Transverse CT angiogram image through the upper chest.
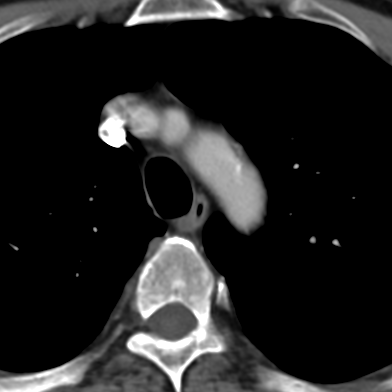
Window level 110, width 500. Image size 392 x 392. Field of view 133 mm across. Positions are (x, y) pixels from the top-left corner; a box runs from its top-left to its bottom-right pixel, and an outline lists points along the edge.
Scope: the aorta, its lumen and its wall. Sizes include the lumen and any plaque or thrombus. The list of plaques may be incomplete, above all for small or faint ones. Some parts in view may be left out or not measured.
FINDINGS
Aortic arch outline (199, 134) (222, 136) (234, 154) (255, 171) (261, 191) (261, 210) (259, 220) (249, 230) (239, 230) (235, 226) (221, 198) (191, 164) (187, 146): no aneurysm, dissection or stenosis, only partly in this plane. Lumen: about 190 HU.
Impression:
No aneurysm, dissection or stenosis here.